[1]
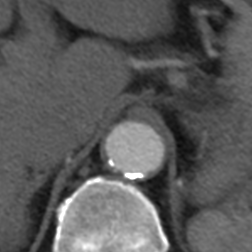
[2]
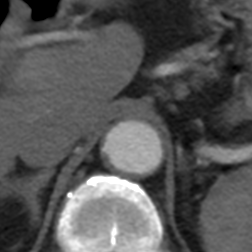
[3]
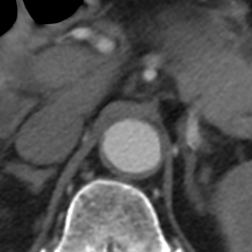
Axial CT angiography series of the aorta from top to bottom.
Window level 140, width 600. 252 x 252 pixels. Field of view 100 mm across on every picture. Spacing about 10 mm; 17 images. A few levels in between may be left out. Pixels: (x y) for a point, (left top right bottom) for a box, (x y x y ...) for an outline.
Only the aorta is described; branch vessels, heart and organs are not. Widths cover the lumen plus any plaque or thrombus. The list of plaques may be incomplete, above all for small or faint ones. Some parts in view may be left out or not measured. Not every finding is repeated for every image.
Image 2. Aorta outline (124 122 143 123 157 135 159 161 147 171 118 168 106 153 107 134): no aneurysm, dissection or stenosis, diameter about 21 mm.
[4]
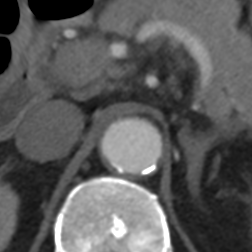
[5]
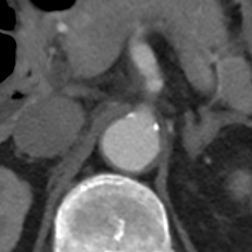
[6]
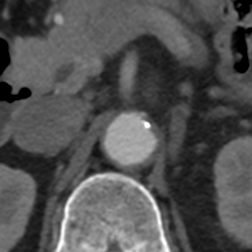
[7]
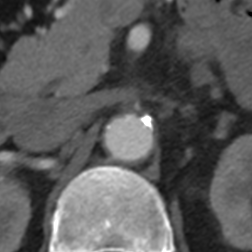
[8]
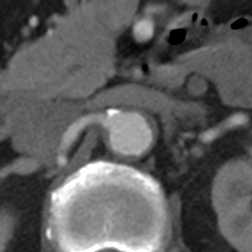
Image 5. Abdominal aorta outline (138 112 147 112 159 127 157 151 142 168 130 170 114 163 106 155 104 136 109 127 128 113): not aneurysmal, dissected or narrowed, about 23 mm across. Calcified plaque: (156 127), on the left anterior side.
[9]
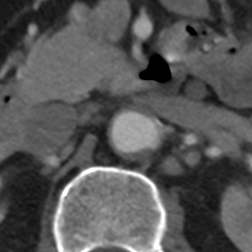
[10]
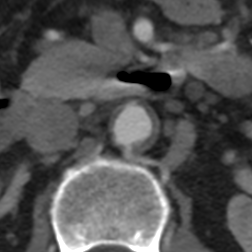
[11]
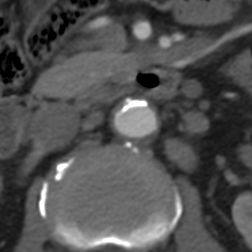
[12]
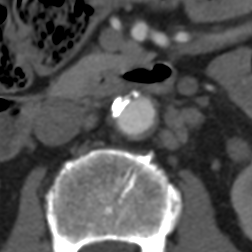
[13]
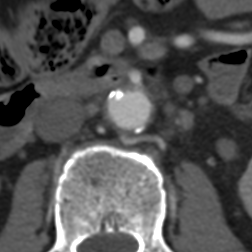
Image 13. Abdominal aorta outline (118 90 137 93 149 102 145 129 141 133 123 128 116 121 114 93): no aneurysm, dissection or stenosis, about 14 mm wide, cut at a slant. Calcified plaque: (119 94), along the right anterior wall; (138 130), along the left posterior wall.
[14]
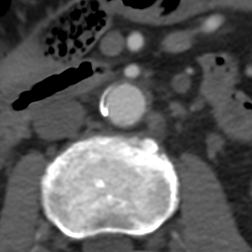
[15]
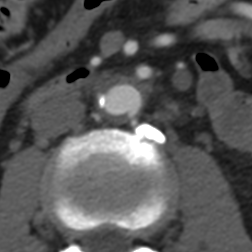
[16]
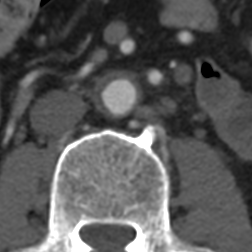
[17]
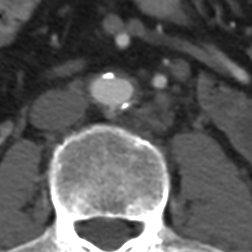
Image 17. Abdominal aorta outline (102 73 110 73 117 80 125 80 130 85 130 95 124 106 110 106 92 93 92 85): not aneurysmal, dissected or narrowed, about 12 mm wide, cut at a slant. Calcified plaque: (109 75), on the anterior side; (125 105), on the left posterior side.
Summary:
No aneurysm, dissection or stenosis on these images. Atherosclerosis, with calcified plaque and non-calcified plaque or thrombus.